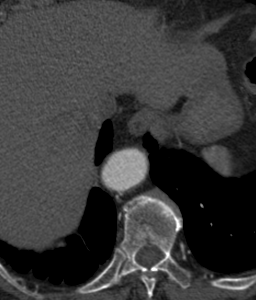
Axial CT angiogram image of the aorta.
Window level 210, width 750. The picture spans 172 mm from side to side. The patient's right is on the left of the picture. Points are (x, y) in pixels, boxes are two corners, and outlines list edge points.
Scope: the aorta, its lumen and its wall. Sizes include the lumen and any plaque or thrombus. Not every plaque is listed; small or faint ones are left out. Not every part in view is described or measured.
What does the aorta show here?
Aorta outline (124, 150) (137, 150) (143, 155) (145, 172) (143, 177) (135, 184) (124, 189) (115, 189) (109, 186) (103, 179) (103, 171) (110, 158) (114, 154): no aneurysm, dissection or stenosis, about 25 mm wide, cut at a slant. Lumen: about 300 HU.